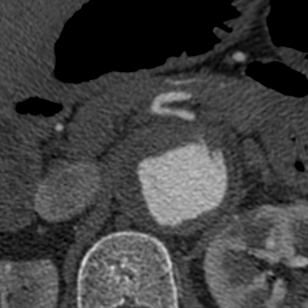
Axial CT angiography image of the abdomen.
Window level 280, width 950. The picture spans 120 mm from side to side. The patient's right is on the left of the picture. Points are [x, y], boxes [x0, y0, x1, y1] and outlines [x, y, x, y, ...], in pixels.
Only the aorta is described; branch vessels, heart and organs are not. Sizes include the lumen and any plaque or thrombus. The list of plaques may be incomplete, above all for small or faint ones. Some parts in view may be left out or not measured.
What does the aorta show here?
[{"segment": "abdominal aorta", "location": "[121, 121, 231, 231]", "finding": "aneurysm", "size": "about 44 mm across", "patent lumen": "outline [188, 145, 204, 145, 212, 160, 221, 156, 226, 176, 223, 196, 217, 205, 202, 210, 195, 217, 188, 216, 173, 225, 160, 224, 150, 212, 143, 193, 138, 172, 140, 163]", "non-calcified plaque or thrombus": "[161, 138], around most of the circumference, near 60 HU"}]